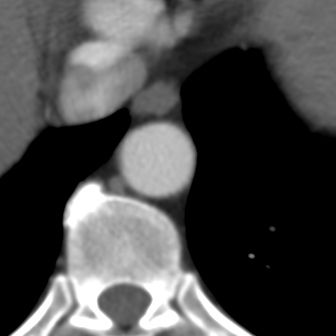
Axial CT angiography image of the chest.
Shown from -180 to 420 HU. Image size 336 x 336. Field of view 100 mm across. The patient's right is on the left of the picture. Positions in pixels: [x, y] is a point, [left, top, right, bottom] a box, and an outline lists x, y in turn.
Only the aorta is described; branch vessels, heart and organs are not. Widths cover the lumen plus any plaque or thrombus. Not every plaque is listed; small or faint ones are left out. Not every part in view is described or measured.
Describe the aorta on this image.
[{"segment": "descending aorta", "location": "[122, 124, 191, 195]", "finding": "single lumen, without aneurysm or stenosis", "size": "22 x 21 mm"}]